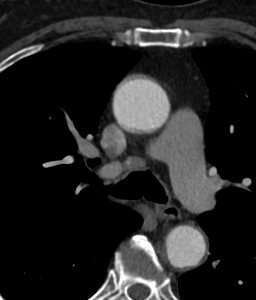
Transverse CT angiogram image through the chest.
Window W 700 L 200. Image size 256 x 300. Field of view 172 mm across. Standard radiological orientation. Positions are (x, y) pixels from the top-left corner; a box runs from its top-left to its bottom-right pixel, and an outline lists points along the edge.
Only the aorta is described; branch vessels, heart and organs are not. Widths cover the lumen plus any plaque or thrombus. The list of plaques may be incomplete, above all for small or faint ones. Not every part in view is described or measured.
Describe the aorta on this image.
Ascending aorta (114, 79)-(168, 130): borderline in width, below aneurysm size; no dissection or stenosis, 38 x 35 mm.
Descending thoracic aorta (167, 226)-(204, 266): no aneurysm, dissection or stenosis, diameter about 27 mm.